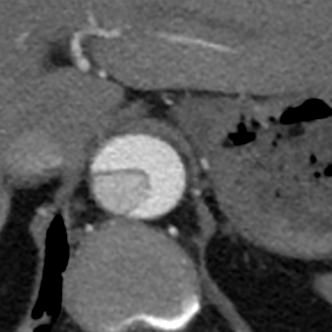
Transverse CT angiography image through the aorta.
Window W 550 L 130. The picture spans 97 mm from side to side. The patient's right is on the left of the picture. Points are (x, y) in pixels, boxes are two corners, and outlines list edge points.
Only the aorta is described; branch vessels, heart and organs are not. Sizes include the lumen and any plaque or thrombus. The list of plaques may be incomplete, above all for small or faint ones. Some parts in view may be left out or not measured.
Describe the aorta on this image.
Aorta (93, 134)-(184, 216): dissected, with a true and a false lumen, about 26 mm across. True lumen: outline (128, 157) (136, 158) (136, 168) (124, 172) (145, 178) (145, 195) (133, 209) (114, 211) (95, 195) (95, 179) (117, 173) (118, 166), on the right posterior side. False lumen: (162, 171), along the left anterior wall, about 290 HU.